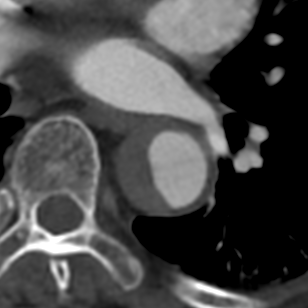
CT angiography of the chest, axial slice.
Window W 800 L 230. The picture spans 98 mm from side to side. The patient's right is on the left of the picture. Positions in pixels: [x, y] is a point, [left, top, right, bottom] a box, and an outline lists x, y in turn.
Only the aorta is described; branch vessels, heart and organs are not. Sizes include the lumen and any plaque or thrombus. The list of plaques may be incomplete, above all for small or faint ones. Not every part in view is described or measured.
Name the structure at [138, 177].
False lumen of the descending aorta.
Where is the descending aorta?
[123, 130, 206, 211].
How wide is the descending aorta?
Diameter about 27 mm.
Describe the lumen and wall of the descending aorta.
True lumen: outline [159, 134, 177, 134, 191, 140, 206, 161, 206, 177, 200, 194, 182, 207, 172, 207, 155, 185, 148, 147], on the left side, about 320 HU. False lumen: outline [151, 130, 155, 130, 156, 135, 147, 147, 149, 166, 156, 190, 171, 207, 170, 211, 143, 207, 129, 195, 123, 183, 123, 158, 129, 145], along the right wall, near 70 HU.
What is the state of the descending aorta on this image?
Dissection.